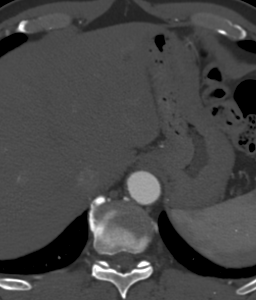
CT angiogram of the aorta, axial slice.
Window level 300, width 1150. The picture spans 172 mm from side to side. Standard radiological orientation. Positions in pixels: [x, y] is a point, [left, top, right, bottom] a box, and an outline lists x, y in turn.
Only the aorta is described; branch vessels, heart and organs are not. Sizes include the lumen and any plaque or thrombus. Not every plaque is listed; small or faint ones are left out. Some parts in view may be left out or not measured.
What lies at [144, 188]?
Patent lumen of the aorta.
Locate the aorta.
Outline [138, 169, 148, 171, 158, 181, 160, 192, 158, 197, 151, 203, 141, 204, 132, 199, 125, 191, 124, 183, 126, 177, 132, 171].
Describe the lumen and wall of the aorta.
Patent lumen: about 440 HU.
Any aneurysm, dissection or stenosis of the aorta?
Single lumen, without aneurysm or stenosis.
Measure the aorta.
Measuring 26 by 22 mm.